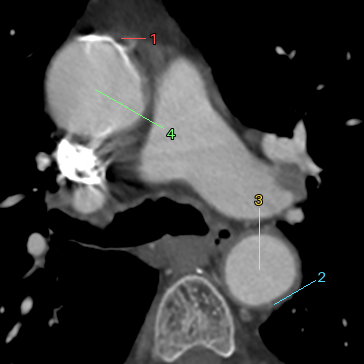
CT angiogram of the chest, axial slice.
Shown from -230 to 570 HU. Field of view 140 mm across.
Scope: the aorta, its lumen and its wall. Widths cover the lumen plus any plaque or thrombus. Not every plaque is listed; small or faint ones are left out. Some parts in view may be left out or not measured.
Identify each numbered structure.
1. Calcified plaque in the ascending aorta.
2. Non-calcified wall material in the descending aorta.
3. Patent lumen of the descending aorta.
4. Patent lumen of the ascending aorta.
Mild dilatation of the ascending aorta. Calcified plaque and non-calcified plaque or thrombus.